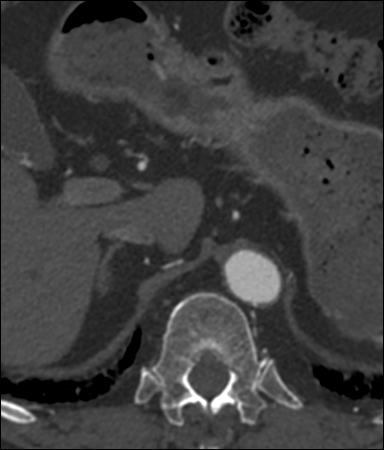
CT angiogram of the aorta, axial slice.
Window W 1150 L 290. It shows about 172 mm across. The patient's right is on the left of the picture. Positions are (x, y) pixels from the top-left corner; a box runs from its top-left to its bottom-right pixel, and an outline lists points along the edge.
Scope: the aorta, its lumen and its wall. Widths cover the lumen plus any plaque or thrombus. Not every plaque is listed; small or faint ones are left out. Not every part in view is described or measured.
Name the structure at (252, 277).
Lumen of the aorta.
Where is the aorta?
(227, 252)-(278, 305).
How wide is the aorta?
About 20 mm wide, cut at a slant.
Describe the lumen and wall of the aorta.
Lumen: about 470 HU.
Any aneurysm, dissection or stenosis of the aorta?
Single lumen, without aneurysm or stenosis.